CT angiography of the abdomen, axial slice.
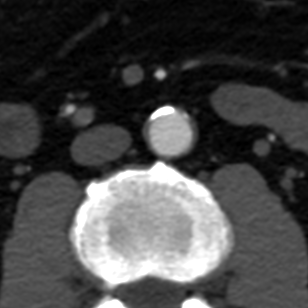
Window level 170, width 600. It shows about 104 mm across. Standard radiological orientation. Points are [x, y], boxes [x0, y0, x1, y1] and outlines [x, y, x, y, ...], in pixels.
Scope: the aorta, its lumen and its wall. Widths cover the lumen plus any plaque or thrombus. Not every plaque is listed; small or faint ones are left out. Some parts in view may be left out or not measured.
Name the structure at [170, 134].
Contrast-filled lumen of the abdominal aorta.
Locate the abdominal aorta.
[145, 106, 198, 159].
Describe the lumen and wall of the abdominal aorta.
Contrast-filled lumen: outline [175, 113, 184, 118, 190, 139, 176, 153, 160, 153, 153, 146, 151, 129, 156, 120], about 290 HU. Non-calcified wall material: [194, 129], along the left wall. Wall calcification: [166, 110], along the anterior wall.
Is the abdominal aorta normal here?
Not aneurysmal, dissected or narrowed.
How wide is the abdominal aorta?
Diameter about 18 mm.